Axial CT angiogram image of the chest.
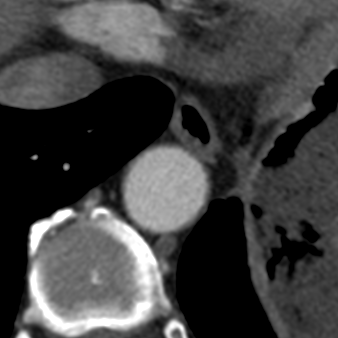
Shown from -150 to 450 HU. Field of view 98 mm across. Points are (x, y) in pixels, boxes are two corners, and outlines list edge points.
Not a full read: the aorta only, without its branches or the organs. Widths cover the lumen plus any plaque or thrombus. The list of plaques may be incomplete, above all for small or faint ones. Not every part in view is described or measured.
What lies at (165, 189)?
Lumen of the descending thoracic aorta.
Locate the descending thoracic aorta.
Outline (156, 149) (179, 149) (187, 154) (201, 168) (208, 187) (208, 202) (203, 210) (182, 228) (151, 228) (130, 214) (126, 201) (128, 177) (135, 165).
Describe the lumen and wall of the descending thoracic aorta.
Lumen: near 240 HU.
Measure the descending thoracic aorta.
Measuring 24 by 23 mm.
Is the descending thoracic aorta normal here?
No aneurysm, dissection or stenosis.